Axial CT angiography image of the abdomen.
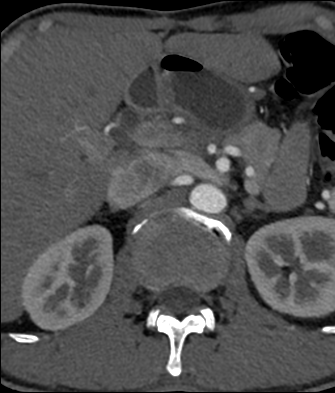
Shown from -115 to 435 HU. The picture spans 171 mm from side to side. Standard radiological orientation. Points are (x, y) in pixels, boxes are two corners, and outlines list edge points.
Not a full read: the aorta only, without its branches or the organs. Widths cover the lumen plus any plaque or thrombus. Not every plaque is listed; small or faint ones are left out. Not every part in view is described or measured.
Findings:
Abdominal aorta outline (200, 185) (214, 186) (223, 194) (223, 202) (213, 213) (198, 209) (191, 203) (191, 193): not aneurysmal, dissected or narrowed, 17 x 14 mm.
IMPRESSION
No aneurysm, dissection or stenosis here.